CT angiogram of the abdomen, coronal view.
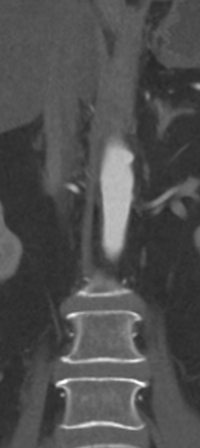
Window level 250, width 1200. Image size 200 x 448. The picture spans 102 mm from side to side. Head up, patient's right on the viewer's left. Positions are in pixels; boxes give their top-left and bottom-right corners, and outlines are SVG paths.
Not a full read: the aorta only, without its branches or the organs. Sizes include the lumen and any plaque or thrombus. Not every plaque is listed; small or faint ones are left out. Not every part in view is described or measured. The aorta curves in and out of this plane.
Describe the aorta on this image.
Abdominal aorta: x1=100 y1=143 x2=133 y2=255
- finding: not aneurysmal, dissected or narrowed
- size: cut off-center by this plane